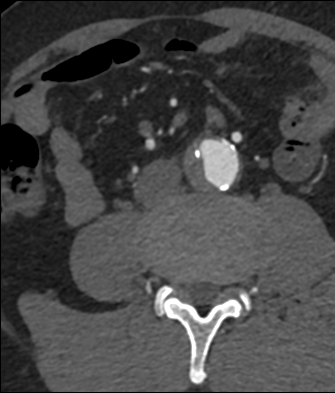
Transverse CT angiography image through the abdomen.
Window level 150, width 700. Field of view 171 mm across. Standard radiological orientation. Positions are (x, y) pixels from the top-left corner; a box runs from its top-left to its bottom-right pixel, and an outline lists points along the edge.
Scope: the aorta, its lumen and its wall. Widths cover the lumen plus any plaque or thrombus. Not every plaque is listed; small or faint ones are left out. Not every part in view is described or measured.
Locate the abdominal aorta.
Outline (211, 136) (228, 140) (239, 152) (241, 161) (237, 179) (228, 188) (216, 192) (200, 188) (190, 178) (186, 167) (190, 149) (199, 140).
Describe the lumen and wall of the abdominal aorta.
True lumen: (220, 163), near 320 HU. Non-calcified plaque or thrombus: outline (190, 150) (193, 151) (192, 155) (195, 160) (198, 162) (200, 159) (203, 160) (205, 172) (199, 171) (198, 176) (205, 176) (218, 188) (216, 192) (200, 188) (190, 178) (186, 167), along the right posterior wall, about 60 HU. Wall calcification: (197, 153), along the right anterior wall; (224, 187), along the left posterior wall.
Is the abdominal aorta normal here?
Dissection.
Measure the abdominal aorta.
Diameter about 28 mm.